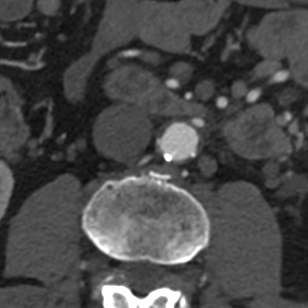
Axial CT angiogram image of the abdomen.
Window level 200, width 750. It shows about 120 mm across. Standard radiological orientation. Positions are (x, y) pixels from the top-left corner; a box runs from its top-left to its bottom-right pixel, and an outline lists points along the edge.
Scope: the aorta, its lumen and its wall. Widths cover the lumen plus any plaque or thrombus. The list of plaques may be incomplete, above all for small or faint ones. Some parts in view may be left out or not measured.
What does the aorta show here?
Abdominal aorta (160, 123)-(197, 160): not aneurysmal, dissected or narrowed, diameter about 15 mm. Contrast-filled lumen: near 340 HU. Calcified plaque: (167, 157), along the right posterior wall.